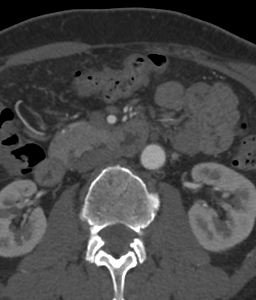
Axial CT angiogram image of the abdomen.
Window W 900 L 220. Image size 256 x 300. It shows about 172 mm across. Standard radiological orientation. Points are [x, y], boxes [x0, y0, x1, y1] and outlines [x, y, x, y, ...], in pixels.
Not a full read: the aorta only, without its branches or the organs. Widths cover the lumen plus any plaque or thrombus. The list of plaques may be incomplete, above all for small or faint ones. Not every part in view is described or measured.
FINDINGS
Abdominal aorta [142, 145, 164, 168]: unremarkable, diameter about 16 mm. Patent lumen: near 340 HU.
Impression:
Normal aorta here.